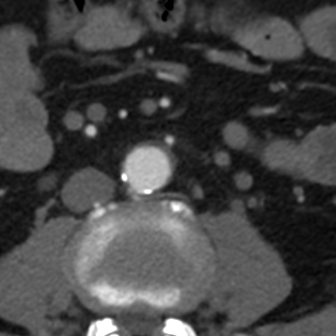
Transverse CT angiography image through the abdomen.
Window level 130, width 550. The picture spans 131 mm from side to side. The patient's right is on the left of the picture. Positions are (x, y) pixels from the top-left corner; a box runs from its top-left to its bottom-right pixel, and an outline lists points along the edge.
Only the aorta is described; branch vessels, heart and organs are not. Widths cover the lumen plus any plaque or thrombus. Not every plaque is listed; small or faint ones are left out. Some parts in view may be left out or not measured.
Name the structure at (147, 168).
Patent lumen of the abdominal aorta.
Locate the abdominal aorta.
(122, 142)-(173, 193).
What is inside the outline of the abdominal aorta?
Patent lumen: outline (136, 149) (157, 149) (166, 159) (168, 173) (154, 190) (134, 187) (128, 181) (126, 161), near 260 HU. Non-calcified plaque or thrombus: (166, 151), on the left anterior side. Wall calcification: (124, 177), on the right posterior side; (147, 191), along the posterior wall.
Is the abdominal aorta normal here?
Not aneurysmal, dissected or narrowed.
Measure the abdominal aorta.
About 17 mm wide, cut at a slant.